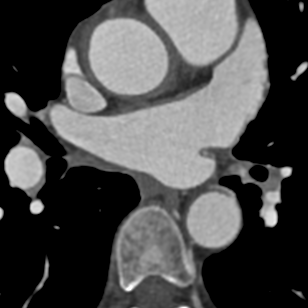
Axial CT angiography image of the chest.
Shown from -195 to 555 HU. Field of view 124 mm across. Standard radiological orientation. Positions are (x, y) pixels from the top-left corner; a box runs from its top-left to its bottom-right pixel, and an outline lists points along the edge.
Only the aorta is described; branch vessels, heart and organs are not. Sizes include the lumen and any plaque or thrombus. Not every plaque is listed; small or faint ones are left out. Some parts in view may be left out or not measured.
FINDINGS
Proximal ascending aorta (90, 18)-(167, 94): not aneurysmal, dissected or narrowed, 34 x 29 mm. Contrast-filled lumen: about 340 HU.
Descending thoracic aorta (188, 193)-(238, 246): not aneurysmal, dissected or narrowed, about 21 mm across.
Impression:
No aneurysm, dissection or stenosis here.